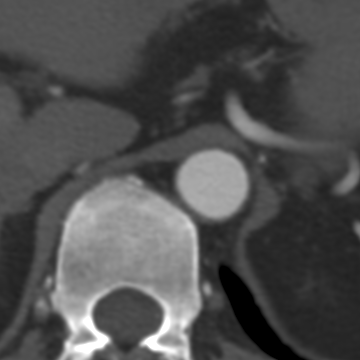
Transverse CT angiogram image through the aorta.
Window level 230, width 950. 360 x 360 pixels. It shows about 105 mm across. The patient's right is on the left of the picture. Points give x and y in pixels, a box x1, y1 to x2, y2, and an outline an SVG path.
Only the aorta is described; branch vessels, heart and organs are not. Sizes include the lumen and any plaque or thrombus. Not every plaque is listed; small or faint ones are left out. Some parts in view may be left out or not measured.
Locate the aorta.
x1=178 y1=151 x2=246 y2=217.
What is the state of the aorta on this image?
Not aneurysmal, dissected or narrowed.
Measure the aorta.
About 20 mm across.
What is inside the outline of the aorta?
Lumen: about 370 HU.